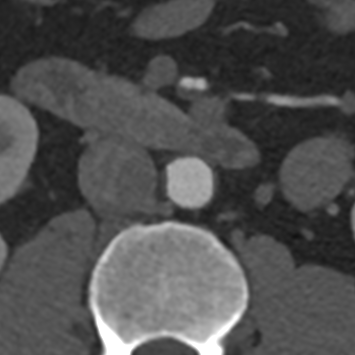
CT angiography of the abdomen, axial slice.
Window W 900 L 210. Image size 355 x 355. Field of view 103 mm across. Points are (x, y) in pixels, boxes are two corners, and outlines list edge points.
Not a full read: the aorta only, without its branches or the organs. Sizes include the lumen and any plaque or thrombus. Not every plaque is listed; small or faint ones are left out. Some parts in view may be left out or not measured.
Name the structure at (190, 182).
Patent lumen of the abdominal aorta.
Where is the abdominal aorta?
Outline (178, 158) (197, 158) (209, 167) (211, 196) (202, 205) (181, 205) (169, 196) (169, 165).
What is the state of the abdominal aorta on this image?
Single lumen, without aneurysm or stenosis.
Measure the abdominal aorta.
Measuring 15 by 12 mm.
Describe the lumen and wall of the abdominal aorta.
Patent lumen: about 330 HU.